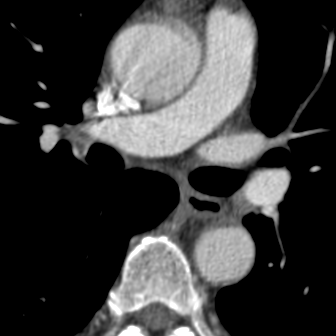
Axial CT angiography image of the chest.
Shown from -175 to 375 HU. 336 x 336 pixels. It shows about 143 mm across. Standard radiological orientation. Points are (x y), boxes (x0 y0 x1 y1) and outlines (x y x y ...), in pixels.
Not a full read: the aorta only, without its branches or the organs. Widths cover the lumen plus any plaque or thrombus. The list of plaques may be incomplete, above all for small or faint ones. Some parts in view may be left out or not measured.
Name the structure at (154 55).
Contrast-filled lumen of the proximal ascending aorta.
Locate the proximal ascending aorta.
Outline (137 24 168 24 177 27 200 53 200 62 194 75 170 99 133 99 114 84 111 59 114 43 124 30).
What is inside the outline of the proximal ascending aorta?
Contrast-filled lumen: about 220 HU.
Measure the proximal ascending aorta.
38 x 32 mm.
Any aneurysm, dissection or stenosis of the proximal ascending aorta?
Slightly wide (borderline), with no dissection or stenosis.
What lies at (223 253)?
Contrast-filled lumen of the descending thoracic aorta.
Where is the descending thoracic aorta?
Outline (216 223 239 226 251 238 254 246 251 269 239 281 231 284 208 281 196 269 193 261 196 238 208 226).
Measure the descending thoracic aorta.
About 26 mm across.
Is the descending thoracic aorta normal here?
Not aneurysmal, dissected or narrowed.
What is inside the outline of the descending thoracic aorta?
Contrast-filled lumen: outline (220 228 242 229 251 241 252 257 243 274 213 281 199 269 196 246 206 233), about 210 HU.